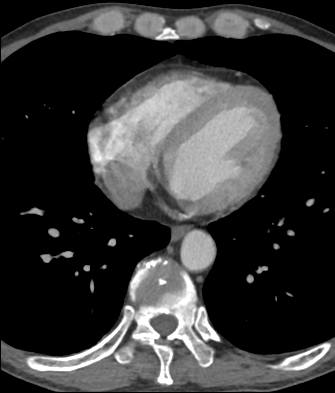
Axial CT angiography image of the chest.
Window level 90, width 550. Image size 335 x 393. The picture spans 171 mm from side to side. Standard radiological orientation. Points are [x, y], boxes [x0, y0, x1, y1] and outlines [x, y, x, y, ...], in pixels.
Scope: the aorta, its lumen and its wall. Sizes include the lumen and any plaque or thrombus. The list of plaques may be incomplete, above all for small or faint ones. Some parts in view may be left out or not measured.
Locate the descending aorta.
[181, 231, 214, 270].
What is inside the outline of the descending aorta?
Patent lumen: near 200 HU.
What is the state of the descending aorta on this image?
Single lumen, without aneurysm or stenosis.
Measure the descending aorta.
Measuring 21 by 17 mm.